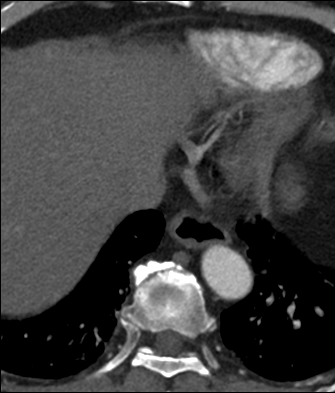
Axial CT angiography image of the chest.
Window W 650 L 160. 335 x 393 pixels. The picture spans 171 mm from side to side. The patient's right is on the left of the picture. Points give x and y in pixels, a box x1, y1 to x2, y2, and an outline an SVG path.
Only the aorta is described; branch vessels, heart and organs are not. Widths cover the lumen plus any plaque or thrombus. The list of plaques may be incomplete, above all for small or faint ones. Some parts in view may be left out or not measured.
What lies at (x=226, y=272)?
Patent lumen of the descending thoracic aorta.
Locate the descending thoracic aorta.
Outline M212 248L231 250L247 266L249 285L241 295H221L207 281L204 275L203 261L207 252Z.
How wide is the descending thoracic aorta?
Short axis about 21 mm (oblique cut).
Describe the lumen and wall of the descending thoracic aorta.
Patent lumen: about 280 HU.
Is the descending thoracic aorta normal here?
No aneurysm, dissection or stenosis.